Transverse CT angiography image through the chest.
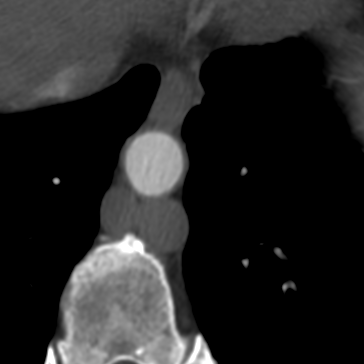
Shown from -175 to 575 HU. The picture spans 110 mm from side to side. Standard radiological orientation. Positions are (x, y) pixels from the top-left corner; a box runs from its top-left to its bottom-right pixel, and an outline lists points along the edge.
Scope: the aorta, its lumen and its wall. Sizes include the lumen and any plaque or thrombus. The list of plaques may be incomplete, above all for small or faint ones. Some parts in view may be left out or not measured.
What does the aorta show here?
Descending aorta outline (147, 131) (168, 133) (179, 144) (183, 157) (179, 180) (161, 196) (138, 194) (124, 169) (127, 146): not aneurysmal, dissected or narrowed, diameter about 19 mm.